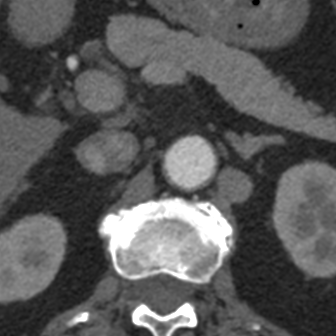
CT angiogram of the abdomen, axial slice.
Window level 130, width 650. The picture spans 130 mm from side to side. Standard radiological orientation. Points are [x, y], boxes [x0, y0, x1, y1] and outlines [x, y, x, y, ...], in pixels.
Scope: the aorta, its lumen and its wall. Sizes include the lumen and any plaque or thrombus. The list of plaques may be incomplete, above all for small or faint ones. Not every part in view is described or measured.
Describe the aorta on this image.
Abdominal aorta: [165, 138, 214, 187]
- finding: not aneurysmal, dissected or narrowed
- size: diameter about 19 mm
- patent lumen: near 270 HU